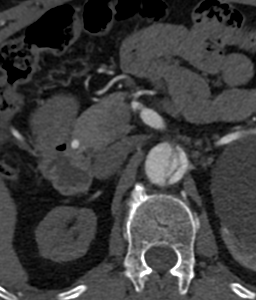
Axial CT angiography image of the abdomen.
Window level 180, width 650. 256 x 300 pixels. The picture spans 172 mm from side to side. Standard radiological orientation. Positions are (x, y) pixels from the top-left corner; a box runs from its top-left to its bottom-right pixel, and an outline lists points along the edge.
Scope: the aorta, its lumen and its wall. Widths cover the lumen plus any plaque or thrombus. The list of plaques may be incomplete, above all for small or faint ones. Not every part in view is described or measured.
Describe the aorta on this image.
[{"segment": "abdominal aorta", "location": "(146, 145)-(186, 182)", "finding": "dissection, with two lumens", "size": "28 x 26 mm", "true lumen": "(174, 164), on the left side; (179, 173), along the left wall", "false lumen": "(156, 163), on the right side, near 270 HU"}]